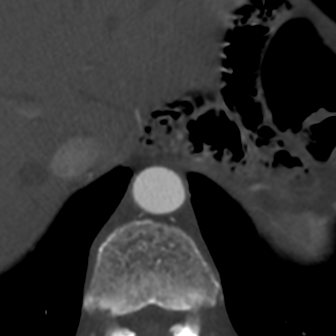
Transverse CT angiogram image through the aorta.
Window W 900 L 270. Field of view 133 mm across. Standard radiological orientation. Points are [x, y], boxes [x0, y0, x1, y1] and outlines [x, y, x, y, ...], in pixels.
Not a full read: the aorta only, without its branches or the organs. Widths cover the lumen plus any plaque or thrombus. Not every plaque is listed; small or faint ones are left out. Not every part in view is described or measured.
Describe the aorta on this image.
Aorta [134, 167, 183, 212]: single lumen, without aneurysm or stenosis, measuring 20 by 18 mm.